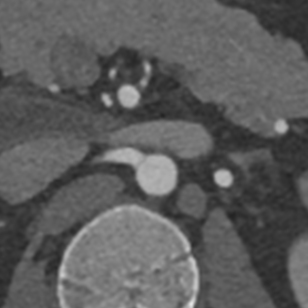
CT angiogram of the abdomen, axial slice.
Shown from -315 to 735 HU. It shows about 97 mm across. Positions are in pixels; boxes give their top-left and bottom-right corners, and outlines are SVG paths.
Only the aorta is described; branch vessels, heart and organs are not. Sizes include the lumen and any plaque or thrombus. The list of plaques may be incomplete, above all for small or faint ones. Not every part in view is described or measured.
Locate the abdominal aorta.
x1=136 y1=156 x2=175 y2=193.
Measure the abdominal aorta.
Measuring 14 by 12 mm.
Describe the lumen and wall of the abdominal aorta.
Contrast-filled lumen: about 390 HU.
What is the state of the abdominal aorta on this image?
Normal.